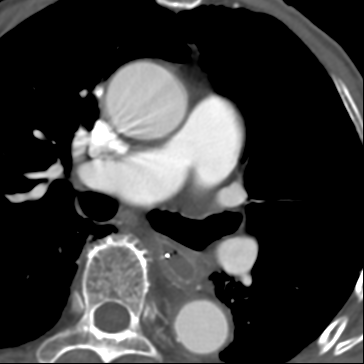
CT angiogram of the chest, axial slice.
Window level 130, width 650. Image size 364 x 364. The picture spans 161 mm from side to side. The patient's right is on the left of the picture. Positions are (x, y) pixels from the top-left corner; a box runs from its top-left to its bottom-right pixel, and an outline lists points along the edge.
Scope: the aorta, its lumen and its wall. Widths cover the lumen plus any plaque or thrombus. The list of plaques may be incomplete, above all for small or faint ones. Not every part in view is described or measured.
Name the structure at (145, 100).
Lumen of the ascending aorta.
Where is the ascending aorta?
(107, 63)-(185, 137).
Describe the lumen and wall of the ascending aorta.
Lumen: near 300 HU.
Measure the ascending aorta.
About 34 mm across.
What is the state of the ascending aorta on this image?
Single lumen, without aneurysm or stenosis.
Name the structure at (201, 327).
Lumen of the descending aorta.
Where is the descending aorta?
(170, 293)-(231, 354).
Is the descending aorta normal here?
No aneurysm, dissection or stenosis.
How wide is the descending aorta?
About 27 mm across.
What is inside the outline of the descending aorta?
Lumen: (201, 327). Non-calcified wall material: (197, 297), on the anterior side.